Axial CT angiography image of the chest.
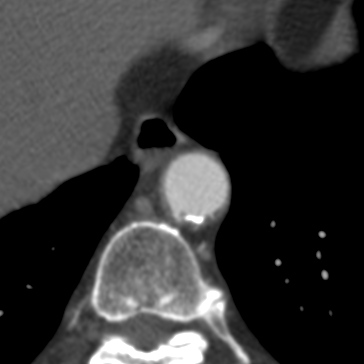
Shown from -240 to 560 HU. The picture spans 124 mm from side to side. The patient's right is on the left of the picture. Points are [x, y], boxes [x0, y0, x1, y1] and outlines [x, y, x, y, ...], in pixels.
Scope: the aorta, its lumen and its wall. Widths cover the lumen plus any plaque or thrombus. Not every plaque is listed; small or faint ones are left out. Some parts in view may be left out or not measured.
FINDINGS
Descending aorta [159, 153, 227, 227]: not aneurysmal, dissected or narrowed, measuring 25 by 23 mm.
Conclusion:
No aneurysm, dissection or stenosis here.